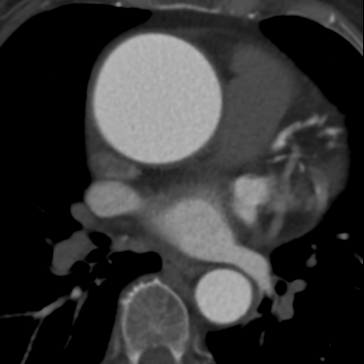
CT angiography of the chest, axial slice.
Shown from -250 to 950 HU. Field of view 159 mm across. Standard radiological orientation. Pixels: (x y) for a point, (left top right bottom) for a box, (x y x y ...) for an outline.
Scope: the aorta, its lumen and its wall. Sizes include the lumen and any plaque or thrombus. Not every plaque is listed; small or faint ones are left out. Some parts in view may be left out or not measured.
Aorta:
Proximal ascending aorta (91 33 221 164): aneurysmal, about 57 mm across.
Descending aorta (194 269 251 323): no aneurysm, dissection or stenosis, 25 x 24 mm.
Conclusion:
Aneurysm of the proximal ascending aorta.